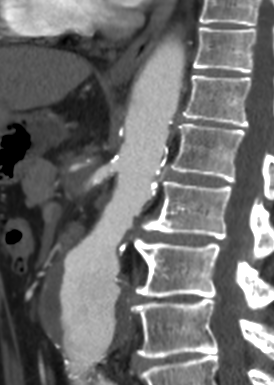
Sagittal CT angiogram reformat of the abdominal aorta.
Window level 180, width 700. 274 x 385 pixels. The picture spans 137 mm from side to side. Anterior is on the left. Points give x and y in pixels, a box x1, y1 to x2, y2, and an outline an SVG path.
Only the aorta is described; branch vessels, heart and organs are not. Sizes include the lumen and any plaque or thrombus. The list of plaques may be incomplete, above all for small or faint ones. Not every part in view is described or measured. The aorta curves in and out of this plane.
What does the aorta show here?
Aorta from the diaphragm to the abdominal part outline M164 34H187L177 44L187 75L176 134L153 178L157 195L119 251L89 230L119 185L110 166L122 148L116 134L131 105V84L166 45Z: no dissection or stenosis seen; the true width is hard to judge on this cut, up to about 25 mm wide on this picture. Patent lumen: outline M166 44H176L182 52L176 107L166 125L149 197L131 218V227L119 243L111 247L91 232L119 185L115 164L126 142V120L136 105L137 82Z, about 310 HU. Non-calcified wall material: (x=126, y=236); (x=170, y=133); (x=182, y=80). Wall calcification: (x=116, y=157); (x=121, y=132); (x=122, y=248); (x=154, y=185); (x=163, y=162).
Abdominal aorta x1=37 y1=236 x2=132 y2=363: aneurysmal, greatest width here about 44 mm. Patent lumen: outline M87 236H93L115 250L118 272L110 279L114 280L118 286L119 293L114 302L113 334L102 358L92 363H70L64 347V330L61 319L63 310L60 290L64 275V260L68 252Z. Non-calcified wall material: outline M58 260L63 261V275L59 290L62 310L60 316L63 330L62 346L51 339L44 324L40 321L41 310L37 307L51 264Z; outline M118 282L126 287L125 291L131 298L130 315L127 319L130 331L121 345L116 349L108 350L115 329V302L120 293Z.